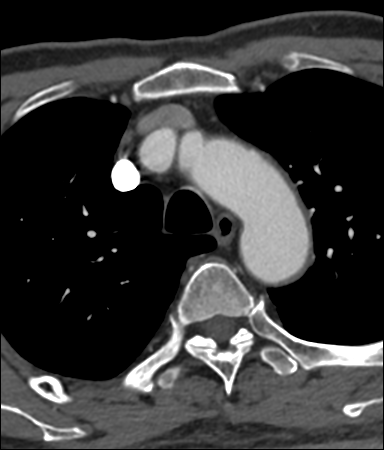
CT angiogram of the upper chest, axial slice.
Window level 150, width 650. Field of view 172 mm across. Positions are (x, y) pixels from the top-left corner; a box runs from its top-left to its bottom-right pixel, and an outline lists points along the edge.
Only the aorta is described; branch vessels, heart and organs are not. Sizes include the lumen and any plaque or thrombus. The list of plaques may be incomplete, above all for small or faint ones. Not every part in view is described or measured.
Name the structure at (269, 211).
Contrast-filled lumen of the aortic arch.
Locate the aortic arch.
Outline (190, 131) (197, 131) (205, 140) (227, 140) (254, 147) (284, 180) (308, 233) (305, 260) (295, 273) (268, 282) (246, 266) (240, 248) (243, 221) (203, 191) (177, 161) (168, 158) (168, 140).
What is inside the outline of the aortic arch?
Contrast-filled lumen: about 290 HU.
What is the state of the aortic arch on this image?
No aneurysm, dissection or stenosis.
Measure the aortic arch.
Cut lengthwise, about 30 mm wide.